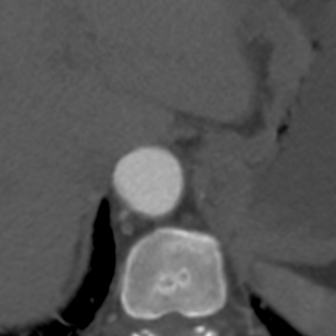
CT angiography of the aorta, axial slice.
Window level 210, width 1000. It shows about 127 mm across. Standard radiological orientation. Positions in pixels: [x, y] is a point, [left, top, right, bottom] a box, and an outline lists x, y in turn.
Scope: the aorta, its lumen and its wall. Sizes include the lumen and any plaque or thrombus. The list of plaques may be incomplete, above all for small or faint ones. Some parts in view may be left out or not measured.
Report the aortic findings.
Aorta: outline [143, 147, 163, 149, 180, 168, 179, 195, 170, 208, 159, 215, 136, 210, 119, 193, 114, 183, 118, 163]
- finding: single lumen, without aneurysm or stenosis
- size: 26 x 24 mm
- lumen: about 380 HU